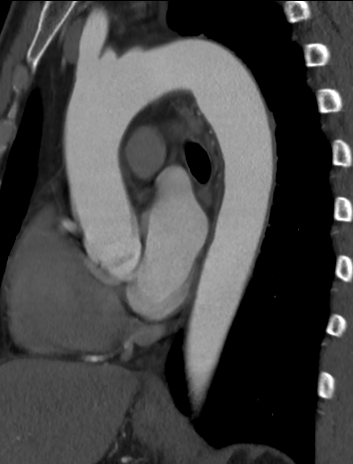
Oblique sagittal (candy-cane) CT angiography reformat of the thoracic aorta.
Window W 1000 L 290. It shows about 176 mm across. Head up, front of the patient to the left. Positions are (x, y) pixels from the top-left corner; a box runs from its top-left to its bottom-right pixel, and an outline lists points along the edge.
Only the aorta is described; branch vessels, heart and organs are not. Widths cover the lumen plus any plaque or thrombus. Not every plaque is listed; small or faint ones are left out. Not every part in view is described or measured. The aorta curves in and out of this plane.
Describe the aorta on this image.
Aorta from the ascending part to the descending thoracic part: outline (190, 39) (220, 46) (248, 73) (267, 117) (272, 155) (267, 207) (249, 270) (217, 361) (196, 398) (187, 365) (189, 327) (222, 205) (222, 151) (211, 124) (186, 88) (150, 100) (128, 122) (116, 156) (138, 240) (85, 240) (72, 210) (65, 153) (78, 74) (132, 49)
- finding: not aneurysmal, dissected or narrowed
- size: greatest width here about 33 mm